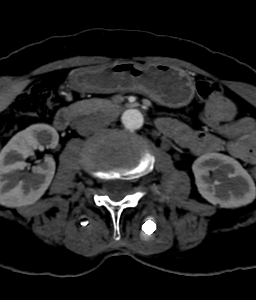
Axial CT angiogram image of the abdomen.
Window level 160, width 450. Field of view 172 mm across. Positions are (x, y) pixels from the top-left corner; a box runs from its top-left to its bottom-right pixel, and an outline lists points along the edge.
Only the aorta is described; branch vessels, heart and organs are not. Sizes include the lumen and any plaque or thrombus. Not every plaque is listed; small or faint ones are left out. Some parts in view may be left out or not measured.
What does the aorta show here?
Abdominal aorta: outline (128, 109) (136, 109) (142, 115) (142, 123) (139, 127) (128, 129) (124, 125) (122, 115)
- finding: not aneurysmal, dissected or narrowed
- size: about 14 mm across
- lumen: about 240 HU